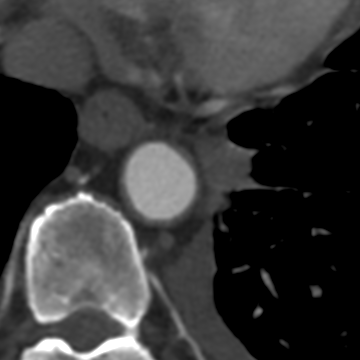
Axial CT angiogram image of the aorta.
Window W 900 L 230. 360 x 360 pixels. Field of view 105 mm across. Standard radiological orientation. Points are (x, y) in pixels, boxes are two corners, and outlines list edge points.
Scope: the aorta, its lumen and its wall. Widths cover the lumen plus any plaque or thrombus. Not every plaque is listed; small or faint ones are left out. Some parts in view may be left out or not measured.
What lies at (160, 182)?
Contrast-filled lumen of the aorta.
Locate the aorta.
Outline (151, 141) (170, 145) (196, 173) (194, 199) (170, 220) (147, 220) (137, 213) (123, 185) (128, 157) (142, 143).
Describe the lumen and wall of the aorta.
Contrast-filled lumen: about 350 HU.
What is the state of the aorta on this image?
Single lumen, without aneurysm or stenosis.
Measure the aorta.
24 x 21 mm.